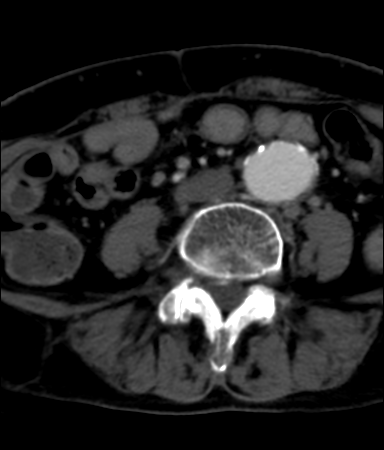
Axial CT angiogram image of the abdomen.
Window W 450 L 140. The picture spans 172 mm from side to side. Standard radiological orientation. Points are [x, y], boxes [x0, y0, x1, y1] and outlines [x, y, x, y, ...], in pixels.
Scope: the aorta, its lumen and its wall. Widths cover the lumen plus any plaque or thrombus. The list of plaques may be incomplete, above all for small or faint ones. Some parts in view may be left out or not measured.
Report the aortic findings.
Abdominal aorta: [243, 141, 317, 203]
- finding: aneurysmal
- size: 34 x 28 mm
- non-calcified plaque or thrombus: outline [312, 177, 315, 177, 315, 182, 309, 194, 294, 201, 294, 197, 309, 185], on the left posterior side, near 60 HU
- calcified plaque: [261, 148], along the right anterior wall; [301, 149], on the left anterior side